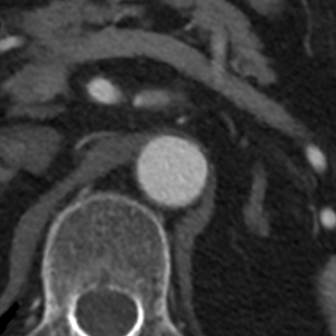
Axial CT angiogram image of the aorta.
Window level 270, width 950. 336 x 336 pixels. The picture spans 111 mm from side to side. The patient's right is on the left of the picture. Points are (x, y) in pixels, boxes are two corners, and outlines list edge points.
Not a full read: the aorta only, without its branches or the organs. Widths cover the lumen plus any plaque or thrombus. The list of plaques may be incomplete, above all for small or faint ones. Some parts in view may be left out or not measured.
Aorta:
Aorta (137, 136)-(205, 206): single lumen, without aneurysm or stenosis, diameter about 23 mm.
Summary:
No aneurysm, dissection or stenosis here.